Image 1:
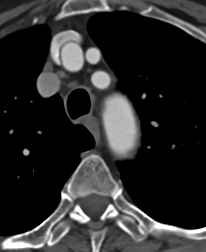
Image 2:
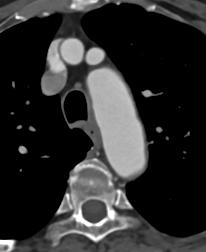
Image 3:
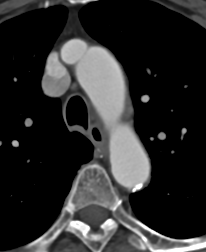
CT angiogram of the aorta, axial stack going downward.
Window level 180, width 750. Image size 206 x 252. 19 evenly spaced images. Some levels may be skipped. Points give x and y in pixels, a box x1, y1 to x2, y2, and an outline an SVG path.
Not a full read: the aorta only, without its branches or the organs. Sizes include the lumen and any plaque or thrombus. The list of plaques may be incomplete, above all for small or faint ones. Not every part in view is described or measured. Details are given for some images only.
Image 2. Aortic arch x1=88 y1=69 x2=143 y2=176: not aneurysmal, dissected or narrowed.
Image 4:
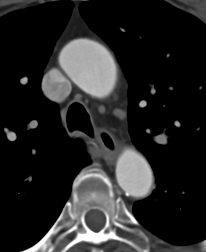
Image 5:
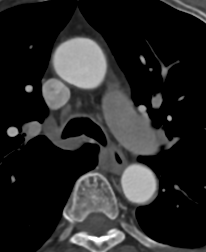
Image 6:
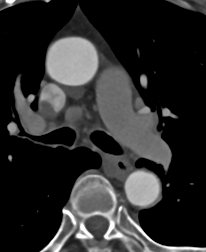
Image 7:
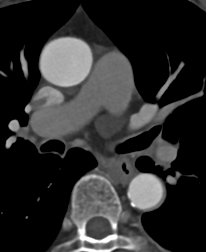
Image 7. Ascending aorta x1=40 y1=38 x2=91 y2=86: no aneurysm, dissection or stenosis. Descending thoracic aorta x1=128 y1=174 x2=162 y2=208: no aneurysm, dissection or stenosis. Calcified plaque: (x=133, y=204), along the right posterior wall.
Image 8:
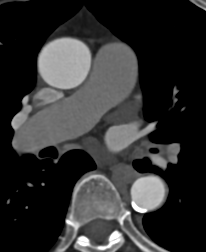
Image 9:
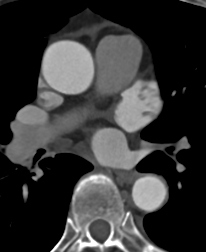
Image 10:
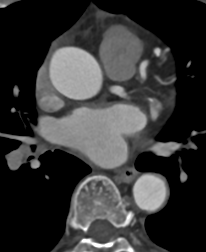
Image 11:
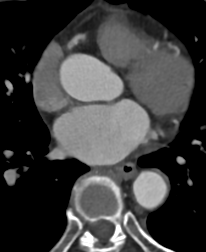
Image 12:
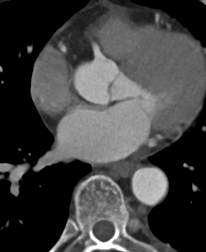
Image 12. Proximal ascending aorta (x=92, y=81): no dissection or stenosis seen. Descending thoracic aorta x1=132 y1=169 x2=166 y2=203: not aneurysmal, dissected or narrowed.
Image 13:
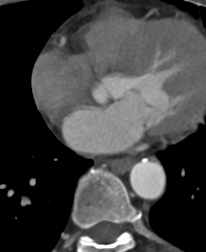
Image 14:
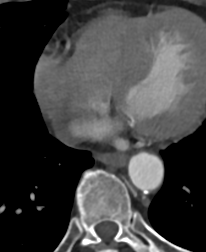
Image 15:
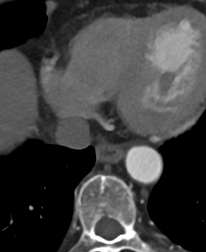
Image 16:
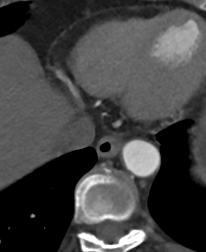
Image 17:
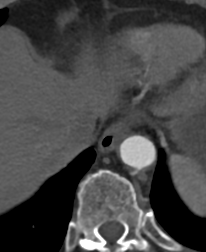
Image 15. Descending thoracic aorta x1=126 y1=147 x2=160 y2=181: not aneurysmal, dissected or narrowed.
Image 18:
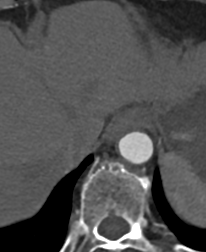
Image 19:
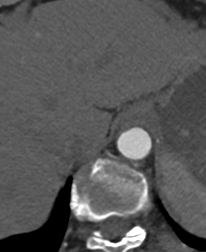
Image 19. Aorta x1=117 y1=128 x2=151 y2=158: single lumen, without aneurysm or stenosis.
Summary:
No aneurysm, dissection or stenosis on these images. Atherosclerosis, with calcified plaque.